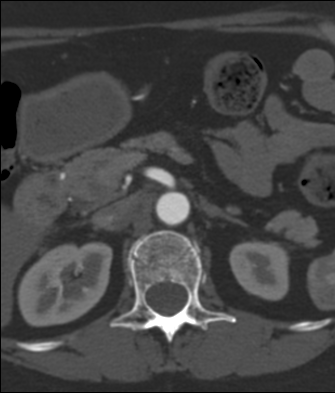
Transverse CT angiography image through the abdomen.
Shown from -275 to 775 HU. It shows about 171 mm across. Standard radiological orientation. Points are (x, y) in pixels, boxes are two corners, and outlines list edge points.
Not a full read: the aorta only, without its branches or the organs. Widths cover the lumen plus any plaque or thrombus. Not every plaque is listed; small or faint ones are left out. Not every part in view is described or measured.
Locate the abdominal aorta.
Outline (169, 191) (182, 194) (189, 203) (188, 215) (181, 222) (175, 224) (164, 222) (156, 211) (157, 201).
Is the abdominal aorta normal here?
Not aneurysmal, dissected or narrowed.
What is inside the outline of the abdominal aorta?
Contrast-filled lumen: about 510 HU.
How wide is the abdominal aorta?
18 x 17 mm.